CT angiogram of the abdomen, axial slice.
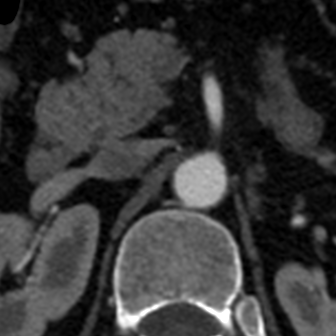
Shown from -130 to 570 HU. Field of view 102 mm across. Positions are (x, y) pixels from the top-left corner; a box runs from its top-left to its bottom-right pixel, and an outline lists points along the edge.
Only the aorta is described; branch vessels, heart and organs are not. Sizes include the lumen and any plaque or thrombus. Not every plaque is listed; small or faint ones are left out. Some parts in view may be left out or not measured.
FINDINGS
Abdominal aorta outline (194, 155) (216, 157) (226, 169) (226, 193) (210, 207) (188, 205) (174, 191) (176, 166): single lumen, without aneurysm or stenosis, about 16 mm across.
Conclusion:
No aneurysm, dissection or stenosis here.